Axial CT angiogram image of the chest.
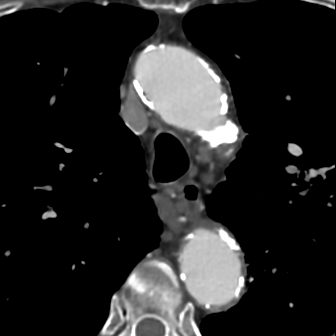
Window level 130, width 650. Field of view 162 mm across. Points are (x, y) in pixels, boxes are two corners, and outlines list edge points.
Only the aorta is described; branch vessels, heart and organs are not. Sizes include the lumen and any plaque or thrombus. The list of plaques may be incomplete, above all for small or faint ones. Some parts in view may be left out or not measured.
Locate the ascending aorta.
Outline (158, 41) (168, 41) (201, 57) (220, 79) (221, 89) (225, 93) (227, 117) (239, 125) (239, 133) (231, 155) (215, 155) (200, 138) (167, 123) (140, 98) (133, 85) (134, 65) (144, 48) (149, 43).
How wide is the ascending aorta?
Cut lengthwise, about 34 mm wide.
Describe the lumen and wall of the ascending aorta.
Lumen: outline (167, 44) (194, 53) (221, 88) (214, 95) (220, 100) (215, 105) (221, 111) (220, 124) (207, 130) (182, 129) (159, 115) (157, 106) (144, 90) (146, 83) (134, 77) (133, 69) (142, 51) (154, 52) (158, 46) (165, 50), about 310 HU. Wall calcification: (138, 88); (150, 47); (216, 78); (232, 131).
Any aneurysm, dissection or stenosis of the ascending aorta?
Not aneurysmal, dissected or narrowed.
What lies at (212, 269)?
Lumen of the descending thoracic aorta.
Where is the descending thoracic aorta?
(178, 227)-(243, 309).
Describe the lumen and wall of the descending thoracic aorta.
Lumen: about 300 HU. Wall calcification: (182, 276), along the right wall; (191, 236), along the right anterior wall; (207, 306), along the posterior wall; (231, 242), along the left anterior wall; (241, 280), on the left posterior side.
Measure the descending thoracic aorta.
About 31 mm wide, cut at a slant.
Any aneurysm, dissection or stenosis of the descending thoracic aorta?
Mild dilatation; no dissection or stenosis.